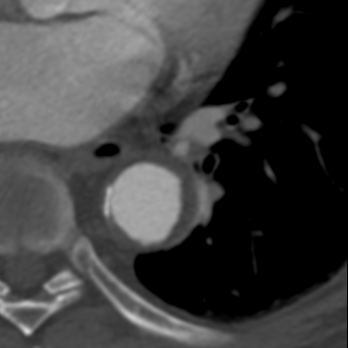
CT angiogram of the chest, axial slice.
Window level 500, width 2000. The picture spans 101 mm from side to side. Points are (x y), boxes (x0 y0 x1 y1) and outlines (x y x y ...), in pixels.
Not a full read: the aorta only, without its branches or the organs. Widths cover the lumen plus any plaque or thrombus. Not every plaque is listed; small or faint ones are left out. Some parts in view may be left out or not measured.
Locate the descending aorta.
(105 160 193 244).
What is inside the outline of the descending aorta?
Lumen: about 780 HU. Non-calcified plaque or thrombus: outline (182 175 189 179 193 190 193 210 189 220 176 231 173 228 183 207), on the left side.
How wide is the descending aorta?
Measuring 26 by 25 mm.
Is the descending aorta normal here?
Not aneurysmal, dissected or narrowed.